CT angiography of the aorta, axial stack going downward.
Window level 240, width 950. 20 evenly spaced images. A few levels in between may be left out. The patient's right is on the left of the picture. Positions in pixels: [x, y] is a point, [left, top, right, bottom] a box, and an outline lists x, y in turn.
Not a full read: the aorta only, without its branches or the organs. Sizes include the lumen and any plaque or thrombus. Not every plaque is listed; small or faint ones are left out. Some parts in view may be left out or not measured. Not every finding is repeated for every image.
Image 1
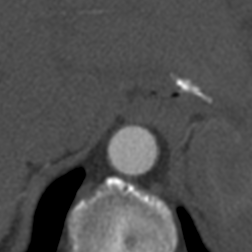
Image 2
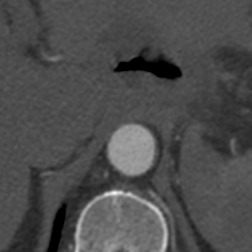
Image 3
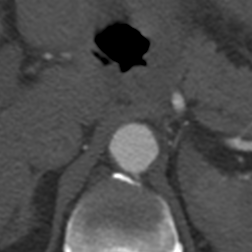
Image 2. Aorta [108, 125, 153, 174]: single lumen, without aneurysm or stenosis.
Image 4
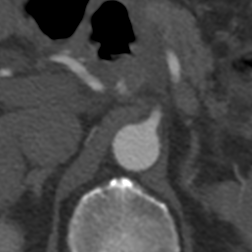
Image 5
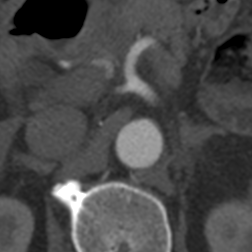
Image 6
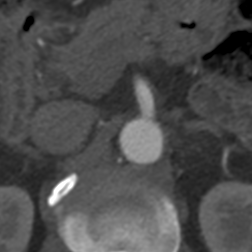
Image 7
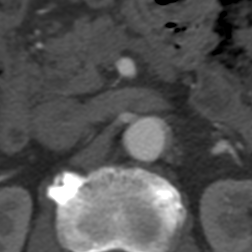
Image 5. Aorta [118, 121, 161, 166]: not aneurysmal, dissected or narrowed.
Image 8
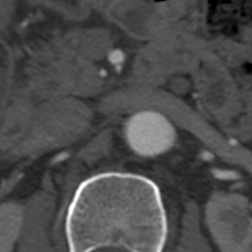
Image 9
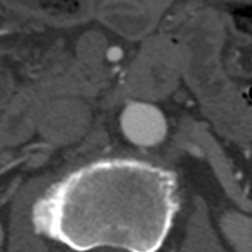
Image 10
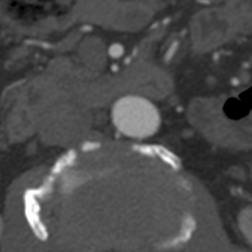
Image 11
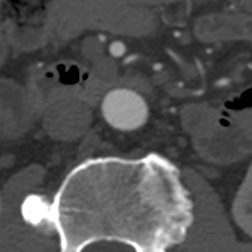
Image 11. Abdominal aorta [102, 89, 145, 128]: single lumen, without aneurysm or stenosis.
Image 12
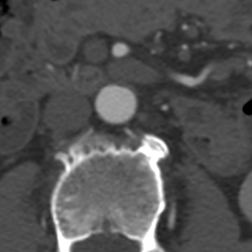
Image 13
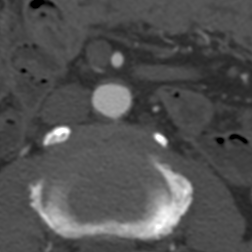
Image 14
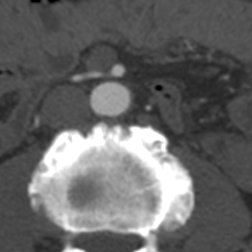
Image 12. Abdominal aorta [96, 87, 135, 122]: not aneurysmal, dissected or narrowed.
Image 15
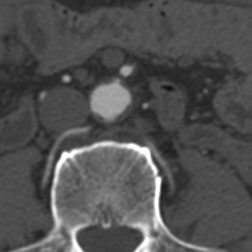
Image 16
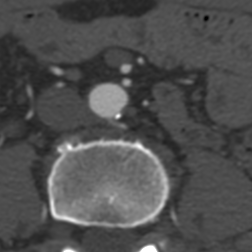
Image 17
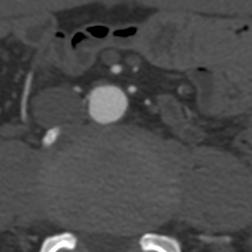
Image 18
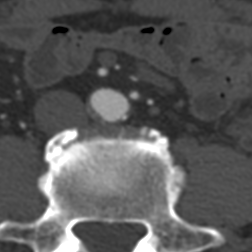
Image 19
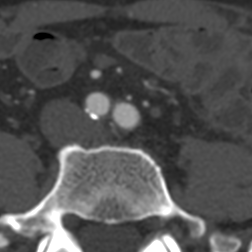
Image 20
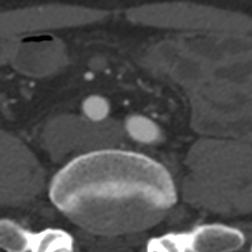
Image 20. Right iliac artery [84, 97, 107, 120]: not aneurysmal, dissected or narrowed.
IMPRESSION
No aneurysm, dissection or stenosis on these images. Atherosclerosis, with calcified and non-calcified wall material.